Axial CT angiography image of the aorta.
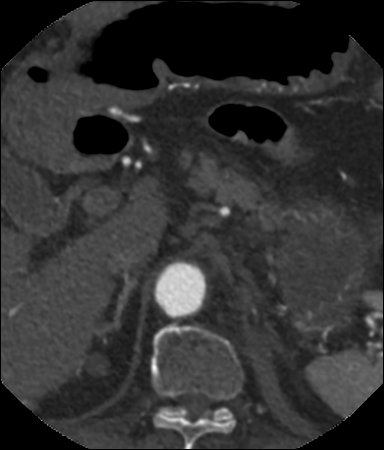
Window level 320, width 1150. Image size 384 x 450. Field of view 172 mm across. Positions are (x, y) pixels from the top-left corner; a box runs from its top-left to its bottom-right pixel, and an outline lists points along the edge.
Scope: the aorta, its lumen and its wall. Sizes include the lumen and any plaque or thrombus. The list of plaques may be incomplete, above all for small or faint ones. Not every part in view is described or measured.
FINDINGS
Aorta (156, 263)-(204, 315): not aneurysmal, dissected or narrowed, measuring 25 by 22 mm. Patent lumen: near 660 HU.
Impression:
No aneurysm, dissection or stenosis here.